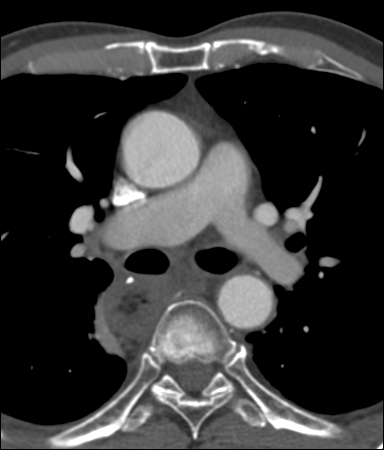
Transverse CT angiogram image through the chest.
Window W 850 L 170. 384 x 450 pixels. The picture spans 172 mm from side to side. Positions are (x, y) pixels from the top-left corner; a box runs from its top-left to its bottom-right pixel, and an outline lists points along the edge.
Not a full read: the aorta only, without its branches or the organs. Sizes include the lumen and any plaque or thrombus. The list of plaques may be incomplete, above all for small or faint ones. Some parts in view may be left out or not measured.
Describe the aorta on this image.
Ascending aorta: outline (152, 111) (175, 116) (191, 132) (197, 143) (195, 166) (181, 180) (164, 186) (142, 186) (134, 182) (126, 171) (123, 155) (123, 138) (129, 125) (139, 116)
- finding: single lumen, without aneurysm or stenosis
- size: 34 x 34 mm
Descending thoracic aorta: outline (243, 275) (250, 275) (262, 281) (270, 289) (269, 314) (260, 324) (251, 327) (234, 326) (224, 317) (219, 306) (222, 287) (234, 276)
- finding: not aneurysmal, dissected or narrowed
- size: about 24 mm across